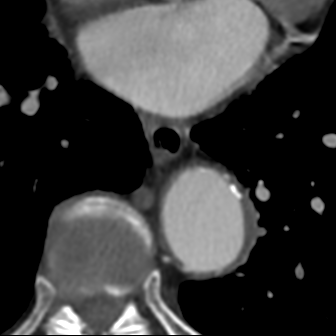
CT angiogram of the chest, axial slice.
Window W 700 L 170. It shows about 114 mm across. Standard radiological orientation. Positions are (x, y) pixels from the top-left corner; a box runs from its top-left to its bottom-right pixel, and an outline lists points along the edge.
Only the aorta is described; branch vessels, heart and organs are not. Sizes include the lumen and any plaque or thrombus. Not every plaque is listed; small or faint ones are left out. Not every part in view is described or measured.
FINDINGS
Descending thoracic aorta (162, 166)-(251, 272): mildly dilated, about 31 mm wide, cut at a slant. Calcified plaque: (233, 189), on the left anterior side.
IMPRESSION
Mild dilatation of the descending thoracic aorta. Atherosclerosis, with aortic wall calcification.